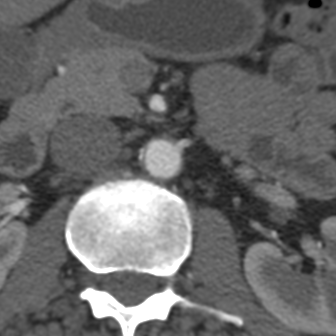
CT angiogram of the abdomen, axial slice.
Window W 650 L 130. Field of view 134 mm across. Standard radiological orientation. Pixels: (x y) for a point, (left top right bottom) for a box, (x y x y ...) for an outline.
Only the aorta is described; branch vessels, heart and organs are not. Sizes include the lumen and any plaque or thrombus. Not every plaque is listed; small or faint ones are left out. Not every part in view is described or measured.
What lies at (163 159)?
Contrast-filled lumen of the abdominal aorta.
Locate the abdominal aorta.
(136 132 185 181).
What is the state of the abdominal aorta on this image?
Single lumen, without aneurysm or stenosis.
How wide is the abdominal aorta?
20 x 20 mm.
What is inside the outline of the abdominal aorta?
Contrast-filled lumen: outline (153 140 165 140 180 147 180 164 171 176 154 176 147 169 147 146). Non-calcified wall material: outline (157 132 172 132 181 143 179 145 165 139 153 139 146 146 142 144), on the anterior side.